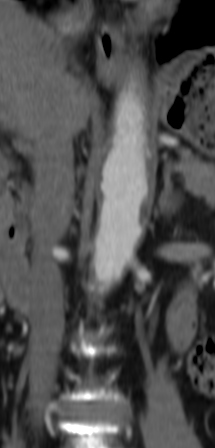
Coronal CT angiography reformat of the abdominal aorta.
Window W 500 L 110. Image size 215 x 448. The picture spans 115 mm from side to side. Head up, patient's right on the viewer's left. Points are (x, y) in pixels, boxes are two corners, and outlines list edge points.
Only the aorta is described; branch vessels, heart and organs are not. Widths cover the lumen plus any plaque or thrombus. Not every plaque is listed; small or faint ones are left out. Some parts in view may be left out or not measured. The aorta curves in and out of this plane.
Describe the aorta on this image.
Aorta from the diaphragm to the abdominal part (94, 92)-(147, 289): no aneurysm, dissection or stenosis, greatest width here about 24 mm.